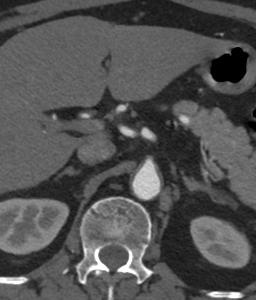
Axial CT angiogram image of the aorta.
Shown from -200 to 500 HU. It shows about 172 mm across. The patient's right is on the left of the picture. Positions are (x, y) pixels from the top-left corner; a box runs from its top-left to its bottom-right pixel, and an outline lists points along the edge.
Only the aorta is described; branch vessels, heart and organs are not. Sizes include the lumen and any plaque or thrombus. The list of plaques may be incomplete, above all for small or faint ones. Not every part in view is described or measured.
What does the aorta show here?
[{"segment": "aorta", "location": "outline (144, 165) (151, 166) (159, 180) (159, 190) (150, 198) (139, 197) (135, 193) (133, 187) (135, 176)", "finding": "single lumen, without aneurysm or stenosis", "size": "about 18 mm wide, cut at a slant", "patent lumen": "about 340 HU"}]